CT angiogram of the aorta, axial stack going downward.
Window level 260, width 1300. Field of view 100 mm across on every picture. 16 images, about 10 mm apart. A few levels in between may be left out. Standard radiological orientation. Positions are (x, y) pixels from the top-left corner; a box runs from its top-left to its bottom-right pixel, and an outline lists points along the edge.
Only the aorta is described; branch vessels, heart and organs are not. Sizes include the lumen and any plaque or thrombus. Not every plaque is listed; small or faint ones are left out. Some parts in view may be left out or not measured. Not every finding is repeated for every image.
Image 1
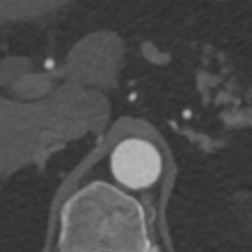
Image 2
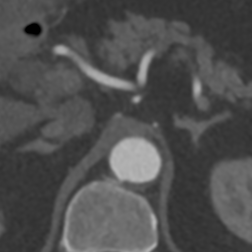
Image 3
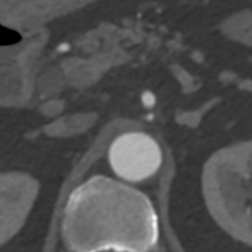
Image 2. Aorta (109, 136)-(160, 186): no aneurysm, dissection or stenosis, diameter about 20 mm.
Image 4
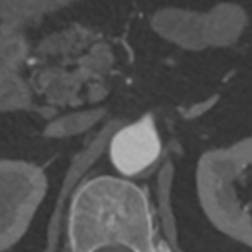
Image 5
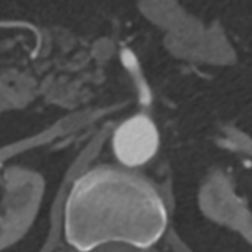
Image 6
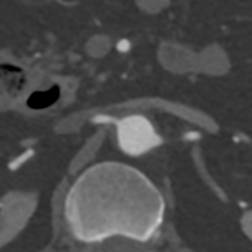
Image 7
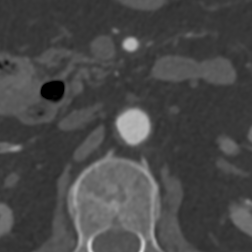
Image 5. Abdominal aorta (112, 114)-(157, 166): single lumen, without aneurysm or stenosis, measuring 21 by 18 mm.
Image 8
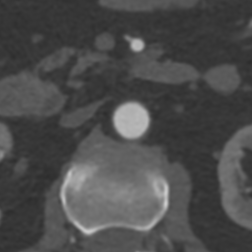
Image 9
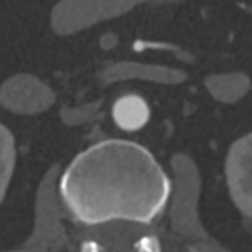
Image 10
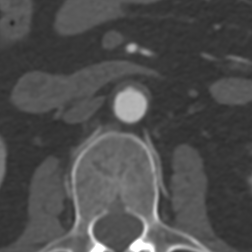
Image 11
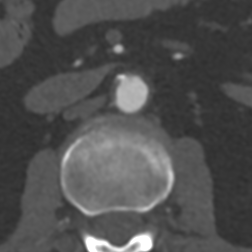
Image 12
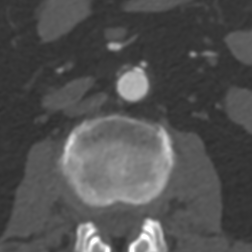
Image 12. Abdominal aorta (118, 65)-(147, 98): no aneurysm, dissection or stenosis, 14 x 12 mm. Patent lumen: (132, 86).
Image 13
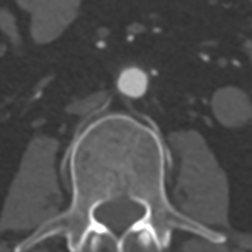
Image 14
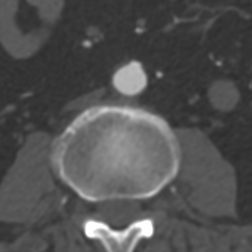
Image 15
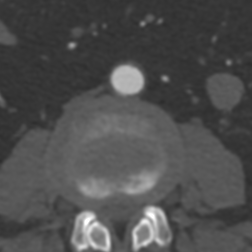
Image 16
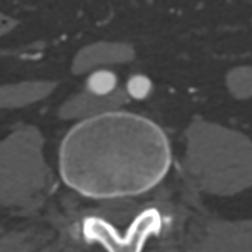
Image 15. Abdominal aorta (112, 67)-(142, 93): no aneurysm, dissection or stenosis, measuring 13 by 11 mm.
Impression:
No aneurysm, dissection or stenosis on these images. Atherosclerosis, with non-calcified plaque or thrombus.